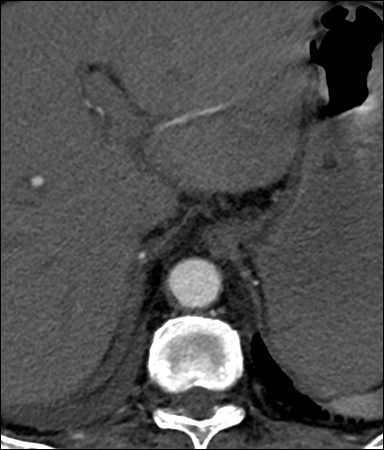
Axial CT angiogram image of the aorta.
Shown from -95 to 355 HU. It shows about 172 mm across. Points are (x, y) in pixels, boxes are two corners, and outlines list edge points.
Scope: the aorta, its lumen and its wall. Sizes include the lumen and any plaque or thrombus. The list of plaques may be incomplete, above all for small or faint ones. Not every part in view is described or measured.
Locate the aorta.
(170, 260)-(219, 306).
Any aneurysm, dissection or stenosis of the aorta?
No aneurysm, dissection or stenosis.
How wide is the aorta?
Diameter about 22 mm.
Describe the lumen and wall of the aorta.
Patent lumen: near 220 HU.